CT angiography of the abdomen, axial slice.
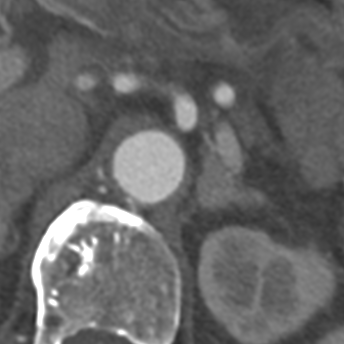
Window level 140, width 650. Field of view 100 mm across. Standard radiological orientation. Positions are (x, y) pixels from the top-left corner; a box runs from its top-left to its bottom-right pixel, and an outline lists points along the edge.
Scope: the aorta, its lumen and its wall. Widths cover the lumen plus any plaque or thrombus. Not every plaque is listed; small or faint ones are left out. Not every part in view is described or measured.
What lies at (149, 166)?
Patent lumen of the abdominal aorta.
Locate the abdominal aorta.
Outline (146, 132) (167, 136) (182, 155) (182, 176) (177, 186) (158, 200) (128, 197) (116, 176) (118, 149) (128, 139).
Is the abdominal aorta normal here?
Single lumen, without aneurysm or stenosis.
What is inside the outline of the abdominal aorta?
Patent lumen: about 280 HU.
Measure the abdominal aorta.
20 x 20 mm.